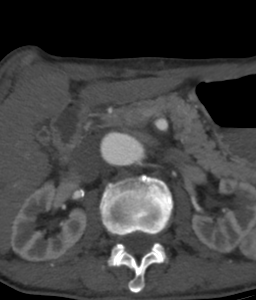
CT angiography of the abdomen, axial slice.
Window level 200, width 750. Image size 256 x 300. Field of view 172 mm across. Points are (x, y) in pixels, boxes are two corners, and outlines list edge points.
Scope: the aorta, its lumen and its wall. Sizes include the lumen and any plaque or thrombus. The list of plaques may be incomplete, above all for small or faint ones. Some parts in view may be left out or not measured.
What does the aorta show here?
Abdominal aorta (100, 132)-(143, 165): single lumen, without aneurysm or stenosis, about 22 mm wide, cut at a slant. Patent lumen: about 320 HU.